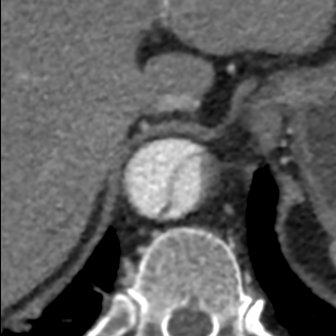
Axial CT angiogram image of the aorta.
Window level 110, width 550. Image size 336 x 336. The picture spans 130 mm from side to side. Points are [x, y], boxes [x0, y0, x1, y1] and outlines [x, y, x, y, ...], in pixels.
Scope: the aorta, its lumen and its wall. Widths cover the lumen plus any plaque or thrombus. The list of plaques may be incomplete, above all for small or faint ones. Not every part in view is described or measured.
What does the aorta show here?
[{"segment": "aorta", "location": "outline [168, 138, 186, 138, 198, 143, 210, 155, 215, 167, 215, 185, 210, 197, 198, 209, 177, 216, 146, 213, 130, 192, 131, 161, 156, 141]", "finding": "dissected, with a true and a false lumen", "size": "measuring 34 by 30 mm", "true lumen": "outline [183, 157, 187, 160, 199, 158, 199, 189, 189, 207, 177, 216, 169, 216, 169, 211, 178, 204, 172, 199, 175, 191, 173, 183, 180, 178, 178, 172, 183, 168, 180, 162], on the left posterior side, near 260 HU", "false lumen": "outline [170, 139, 185, 141, 193, 148, 179, 160, 168, 176, 160, 210, 146, 213, 130, 192, 130, 164, 142, 150, 156, 141], along the right wall, about 280 HU", "non-calcified plaque or thrombus": "[207, 175], on the left side"}]